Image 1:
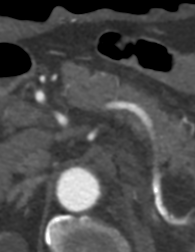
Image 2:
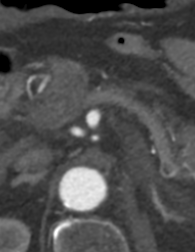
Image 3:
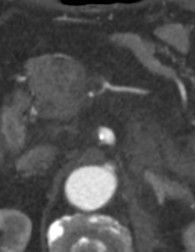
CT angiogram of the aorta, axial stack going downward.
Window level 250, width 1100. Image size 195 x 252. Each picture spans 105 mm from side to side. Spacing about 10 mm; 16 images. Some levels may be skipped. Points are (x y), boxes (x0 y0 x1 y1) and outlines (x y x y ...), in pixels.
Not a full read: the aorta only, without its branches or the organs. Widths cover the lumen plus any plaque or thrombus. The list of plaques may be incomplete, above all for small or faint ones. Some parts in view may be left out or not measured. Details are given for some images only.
Image 3. Aorta outline (82 166 97 169 102 169 105 166 115 168 115 187 111 196 100 207 94 209 80 208 68 198 65 192 65 182 69 174 75 168): not aneurysmal, dissected or narrowed, diameter about 26 mm.
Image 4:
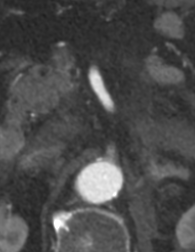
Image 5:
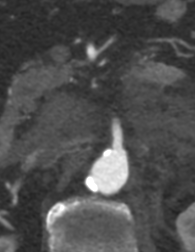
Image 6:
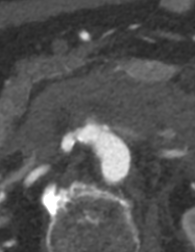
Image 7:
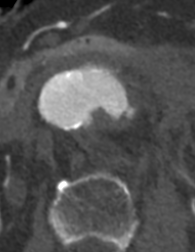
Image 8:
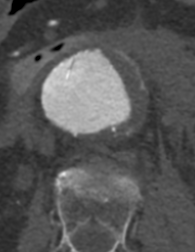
Image 8. Abdominal aorta outline (97 47 121 49 135 60 144 73 147 86 146 103 130 132 119 132 108 136 91 135 86 132 74 135 57 125 43 109 42 83 54 65 71 57 79 50): aneurysm, measuring 58 by 49 mm. Lumen: (92 98). Non-calcified wall material: (105 133), on the posterior side; (133 78), on the left side. Wall calcification: (55 70), on the right anterior side; (68 63), along the right anterior wall.
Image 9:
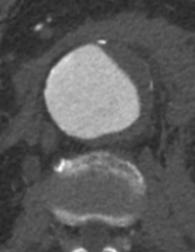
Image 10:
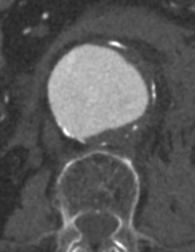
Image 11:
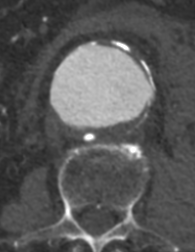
Image 9. Abdominal aorta outline (98 40 105 40 113 47 131 50 147 63 154 73 157 86 154 110 141 126 124 135 100 135 97 137 69 135 52 118 45 103 45 78 49 70 69 52 86 43 94 43): aneurysm, 62 x 52 mm. Lumen: (92 94). Non-calcified wall material: (128 62), on the left anterior side. Wall calcification: (53 71), on the right side.
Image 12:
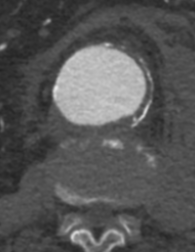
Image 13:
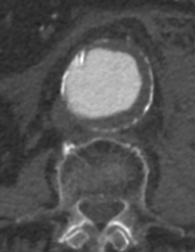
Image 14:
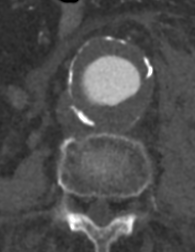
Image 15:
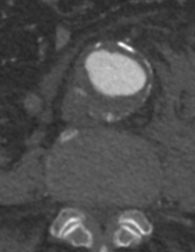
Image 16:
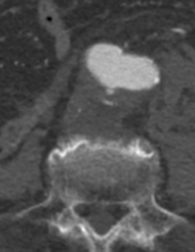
Image 15. Abdominal aorta outline (111 42 125 43 144 58 149 70 149 86 140 103 125 115 116 119 101 119 97 114 92 113 86 107 85 102 75 94 75 78 81 60 91 47 94 44): aneurysm, measuring 42 by 40 mm. Lumen: (112 74). Non-calcified wall material: (106 104), along the right posterior wall; (111 48), on the anterior side. Wall calcification: (121 44), along the anterior wall.
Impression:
Aneurysm of the abdominal aorta, seen from images 7 to 16, widest on image 10 (short axis about 56 mm). Calcified plaque and non-calcified plaque or thrombus.